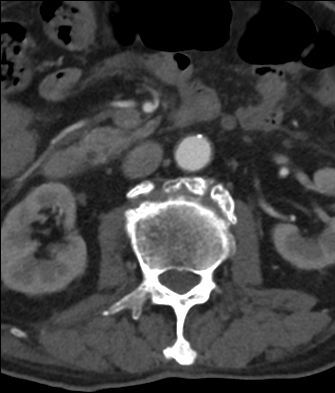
CT angiogram of the abdomen, axial slice.
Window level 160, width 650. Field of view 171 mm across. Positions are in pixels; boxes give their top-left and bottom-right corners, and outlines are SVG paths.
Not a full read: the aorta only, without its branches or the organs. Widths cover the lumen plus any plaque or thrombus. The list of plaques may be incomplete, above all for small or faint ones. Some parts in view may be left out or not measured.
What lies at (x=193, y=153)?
Contrast-filled lumen of the abdominal aorta.
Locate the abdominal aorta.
x1=174 y1=134 x2=214 y2=173.
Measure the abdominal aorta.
21 x 20 mm.
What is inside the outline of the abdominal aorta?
Contrast-filled lumen: (x=193, y=153).
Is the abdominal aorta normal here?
Not aneurysmal, dissected or narrowed.